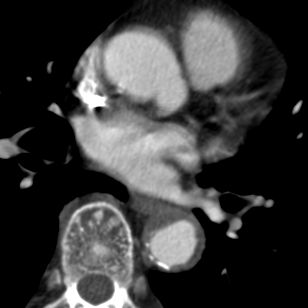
Transverse CT angiography image through the chest.
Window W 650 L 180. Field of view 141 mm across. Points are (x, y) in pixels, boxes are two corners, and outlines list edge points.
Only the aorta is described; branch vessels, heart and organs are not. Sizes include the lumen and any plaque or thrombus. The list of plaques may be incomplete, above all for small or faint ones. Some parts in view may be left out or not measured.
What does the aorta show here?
Proximal ascending aorta: (102, 32)-(185, 110)
- finding: single lumen, without aneurysm or stenosis
- size: about 29 mm wide, cut at a slant
Descending aorta: (143, 212)-(199, 268)
- finding: single lumen, without aneurysm or stenosis
- size: about 26 mm across
- patent lumen: outline (178, 219) (187, 219) (194, 223) (197, 243) (185, 264) (172, 265) (156, 253) (158, 249) (148, 243) (148, 240) (151, 231)
- non-calcified plaque or thrombus: outline (164, 212) (179, 212) (184, 218) (169, 221) (151, 230) (148, 239) (143, 241) (145, 228) (155, 217), on the right anterior side, near 70 HU
- calcified plaque: (161, 264), on the right posterior side